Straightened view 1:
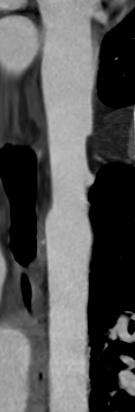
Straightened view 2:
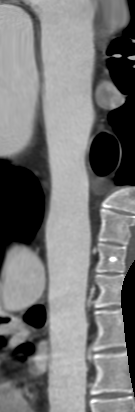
Straightened (curved planar) CT angiogram reformats of the aorta in two planes at right angles.
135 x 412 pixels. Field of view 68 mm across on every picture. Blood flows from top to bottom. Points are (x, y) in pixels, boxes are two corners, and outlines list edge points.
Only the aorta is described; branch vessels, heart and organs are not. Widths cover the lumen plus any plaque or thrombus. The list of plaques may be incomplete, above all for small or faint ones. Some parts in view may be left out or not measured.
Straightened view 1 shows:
Aorta from the ascending part to the descending thoracic part (38, 0)-(98, 411): no aneurysm, dissection or stenosis, up to about 26 mm wide on this picture.
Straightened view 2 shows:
Aorta from the ascending part to the descending thoracic part (25, 0)-(93, 411): single lumen, without aneurysm or stenosis, up to about 26 mm wide on this picture.
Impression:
No aneurysm, dissection or stenosis here.